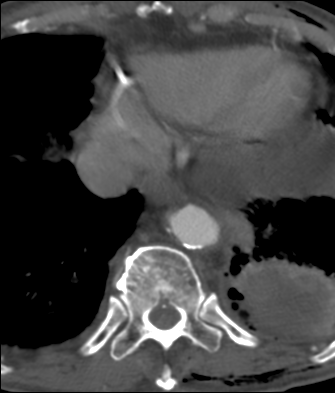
Transverse CT angiogram image through the aorta.
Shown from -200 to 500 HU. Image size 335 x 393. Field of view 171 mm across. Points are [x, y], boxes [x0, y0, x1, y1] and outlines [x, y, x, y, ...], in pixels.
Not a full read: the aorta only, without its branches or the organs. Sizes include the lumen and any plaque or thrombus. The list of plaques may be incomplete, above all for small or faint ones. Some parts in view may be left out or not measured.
FINDINGS
Aorta [164, 200, 220, 249]: non-enhancing thickening of the wall, short axis about 23 mm (oblique cut). Contrast-filled lumen: outline [187, 206, 202, 210, 216, 225, 215, 240, 211, 243, 205, 245, 192, 243, 184, 239, 180, 240, 174, 234, 172, 217], 60% of the cross-section. Wall thickening: outline [181, 200, 194, 200, 203, 209, 206, 208, 210, 211, 218, 219, 219, 224, 217, 225, 202, 208, 187, 205, 173, 215, 171, 222, 165, 226, 165, 211], on the right anterior side, about 50 HU. Calcified plaque: [188, 246], on the posterior side.
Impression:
Non-enhancing wall thickening of the aorta. Aortic wall calcification.